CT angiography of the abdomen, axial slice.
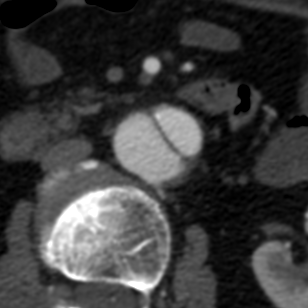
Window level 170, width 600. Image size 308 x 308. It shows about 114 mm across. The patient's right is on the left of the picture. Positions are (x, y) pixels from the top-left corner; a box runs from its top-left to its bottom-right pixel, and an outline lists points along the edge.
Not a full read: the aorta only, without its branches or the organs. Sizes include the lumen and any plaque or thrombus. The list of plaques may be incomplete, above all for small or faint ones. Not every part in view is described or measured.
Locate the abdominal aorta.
(114, 109)-(198, 185).
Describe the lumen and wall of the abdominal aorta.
True lumen: (181, 130), on the left anterior side. False lumen: outline (136, 115) (150, 118) (162, 141) (172, 153) (178, 155) (179, 171) (156, 183) (127, 168) (114, 146) (118, 128), along the right wall, about 260 HU. Non-calcified plaque or thrombus: (186, 164), along the left posterior wall, near 60 HU.
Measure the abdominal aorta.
About 28 mm wide, cut at a slant.
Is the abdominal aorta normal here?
Dissection.